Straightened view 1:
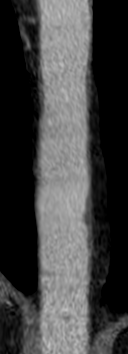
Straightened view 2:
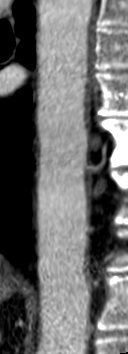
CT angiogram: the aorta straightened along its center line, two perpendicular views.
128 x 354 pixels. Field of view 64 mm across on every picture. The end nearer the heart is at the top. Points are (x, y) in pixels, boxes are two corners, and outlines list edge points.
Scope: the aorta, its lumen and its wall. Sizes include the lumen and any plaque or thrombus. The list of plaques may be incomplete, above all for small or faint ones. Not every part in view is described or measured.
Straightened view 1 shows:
Aorta from the descending thoracic part to the diaphragm (36, 0)-(92, 353): not aneurysmal, dissected or narrowed, greatest width here about 26 mm. Non-calcified wall material: (41, 82); (87, 87); (87, 218).
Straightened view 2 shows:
Aorta from the descending thoracic part to the diaphragm (37, 0)-(95, 353): not aneurysmal, dissected or narrowed, greatest width here about 26 mm. Non-calcified wall material: (86, 118); (87, 177).
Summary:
No aneurysm, dissection or stenosis here. Atherosclerosis, with non-calcified plaque or thrombus.